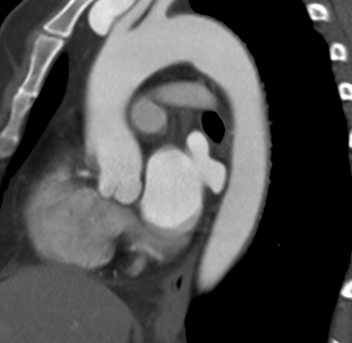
Oblique sagittal (candy-cane) CT angiogram reformat of the thoracic aorta.
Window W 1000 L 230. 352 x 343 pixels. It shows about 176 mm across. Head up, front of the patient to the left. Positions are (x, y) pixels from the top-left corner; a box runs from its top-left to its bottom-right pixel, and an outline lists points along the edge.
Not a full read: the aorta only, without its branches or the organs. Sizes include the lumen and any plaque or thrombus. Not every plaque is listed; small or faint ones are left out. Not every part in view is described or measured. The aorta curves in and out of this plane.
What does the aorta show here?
Aorta from the ascending part to the descending thoracic part outline (155, 0) (168, 17) (206, 17) (237, 37) (262, 95) (262, 198) (249, 236) (208, 288) (200, 285) (200, 266) (230, 181) (234, 128) (220, 85) (188, 61) (177, 61) (134, 87) (122, 110) (140, 157) (132, 201) (99, 190) (102, 170) (87, 140) (93, 63) (113, 25) (130, 10) (136, 25): unremarkable, greatest width here about 28 mm.